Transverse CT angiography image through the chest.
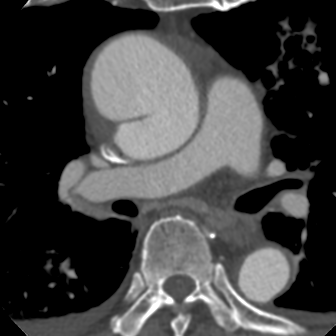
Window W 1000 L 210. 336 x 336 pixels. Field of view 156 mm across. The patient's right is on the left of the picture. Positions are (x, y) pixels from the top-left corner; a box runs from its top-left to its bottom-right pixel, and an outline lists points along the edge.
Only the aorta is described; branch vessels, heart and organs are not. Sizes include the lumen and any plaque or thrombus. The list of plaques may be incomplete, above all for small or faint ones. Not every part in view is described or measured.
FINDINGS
Ascending aorta outline (132, 34) (149, 37) (170, 50) (184, 64) (197, 92) (198, 117) (191, 134) (175, 149) (153, 158) (133, 158) (112, 145) (91, 126) (84, 110) (84, 89) (89, 61) (99, 50) (114, 40): aneurysm, about 55 mm across. Non-calcified wall material: outline (94, 55) (97, 55) (97, 58) (91, 71) (91, 94) (102, 115) (110, 120) (119, 121) (113, 137) (115, 145) (105, 140) (91, 126) (84, 110) (87, 68), on the right side.
Descending aorta outline (264, 248) (277, 249) (285, 257) (288, 264) (288, 278) (268, 300) (254, 300) (240, 288) (240, 271) (249, 255): no aneurysm, dissection or stenosis, measuring 26 by 22 mm.
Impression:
Aneurysm of the ascending aorta. Non-calcified plaque or thrombus.